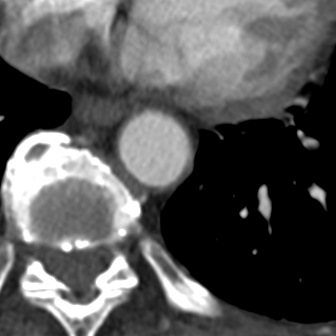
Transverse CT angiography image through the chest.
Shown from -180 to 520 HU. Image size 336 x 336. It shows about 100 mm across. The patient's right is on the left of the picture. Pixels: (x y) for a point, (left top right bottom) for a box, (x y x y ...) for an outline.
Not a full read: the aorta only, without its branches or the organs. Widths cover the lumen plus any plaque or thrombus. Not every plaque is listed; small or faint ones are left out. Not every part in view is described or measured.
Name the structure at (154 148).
Contrast-filled lumen of the descending aorta.
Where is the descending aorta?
(119 113 188 186).
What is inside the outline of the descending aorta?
Contrast-filled lumen: about 310 HU.
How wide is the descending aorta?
Diameter about 21 mm.
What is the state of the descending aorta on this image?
No aneurysm, dissection or stenosis.